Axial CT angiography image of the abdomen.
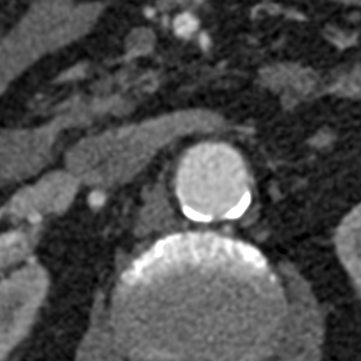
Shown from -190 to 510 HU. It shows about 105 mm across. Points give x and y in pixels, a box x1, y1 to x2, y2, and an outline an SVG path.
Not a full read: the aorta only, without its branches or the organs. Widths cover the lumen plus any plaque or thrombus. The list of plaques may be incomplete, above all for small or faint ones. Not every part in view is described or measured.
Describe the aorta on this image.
Abdominal aorta: x1=177 y1=144 x2=250 y2=223
- finding: no aneurysm, dissection or stenosis
- size: 24 x 22 mm
- lumen: outline M200 144L229 146L241 158L247 176L241 195L218 208L194 207L184 197L189 190L177 186L182 160Z
- wall calcification: (x=245, y=201), on the left posterior side